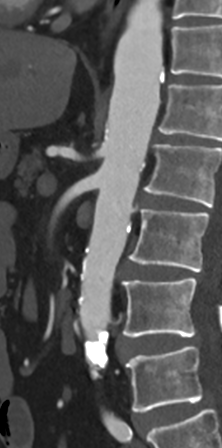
CT angiogram of the abdomen, sagittal view.
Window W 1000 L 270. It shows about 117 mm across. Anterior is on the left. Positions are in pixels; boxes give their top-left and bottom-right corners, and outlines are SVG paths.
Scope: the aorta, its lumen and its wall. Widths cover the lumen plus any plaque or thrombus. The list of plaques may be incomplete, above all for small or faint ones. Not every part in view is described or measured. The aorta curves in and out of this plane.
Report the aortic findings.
[{"segment": "aorta from the descending thoracic part to the abdominal part", "location": "outline M140 0H158L164 77L142 160L146 165L137 173L131 228L110 281L104 327L108 359L93 381L83 349L91 341L78 304L82 264L100 195L97 172L105 160L100 145L114 92V57Z", "finding": "not aneurysmal, dissected or narrowed", "size": "greatest width here about 26 mm", "wall calcification": "(x=81, y=299); (x=84, y=267); (x=97, y=355); (x=107, y=131); (x=128, y=229); (x=162, y=78)"}]